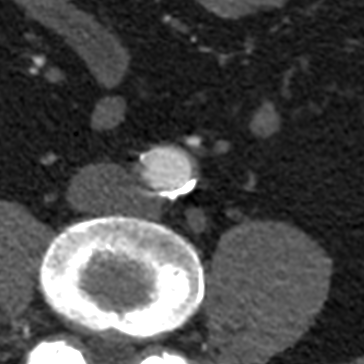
CT angiogram of the abdomen, axial slice.
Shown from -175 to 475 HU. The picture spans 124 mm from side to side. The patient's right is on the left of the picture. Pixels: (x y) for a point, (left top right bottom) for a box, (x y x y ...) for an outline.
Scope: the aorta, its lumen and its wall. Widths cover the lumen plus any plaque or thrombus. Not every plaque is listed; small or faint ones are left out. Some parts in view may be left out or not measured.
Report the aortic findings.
Abdominal aorta (140 144 198 196): not aneurysmal, dissected or narrowed, measuring 21 by 18 mm. Lumen: outline (154 148 172 148 188 160 190 174 182 184 160 181 157 188 150 184 143 173 148 168 146 153). Calcified plaque: (188 187), on the left posterior side.